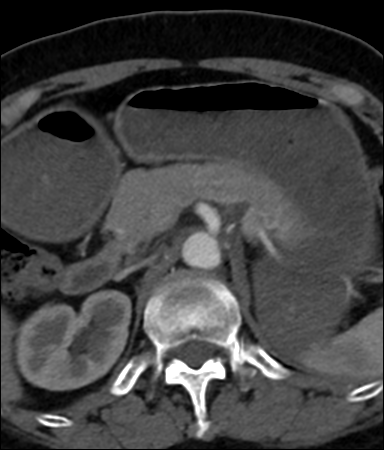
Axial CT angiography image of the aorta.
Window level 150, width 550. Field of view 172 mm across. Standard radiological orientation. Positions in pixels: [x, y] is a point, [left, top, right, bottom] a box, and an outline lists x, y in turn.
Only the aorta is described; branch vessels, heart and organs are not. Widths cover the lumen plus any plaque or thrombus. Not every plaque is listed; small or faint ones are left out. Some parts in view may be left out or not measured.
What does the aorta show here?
[{"segment": "aorta", "location": "outline [196, 233, 213, 235, 218, 249, 218, 263, 215, 266, 202, 267, 190, 264, 185, 259, 185, 243]", "finding": "not aneurysmal, dissected or narrowed", "size": "diameter about 16 mm"}]